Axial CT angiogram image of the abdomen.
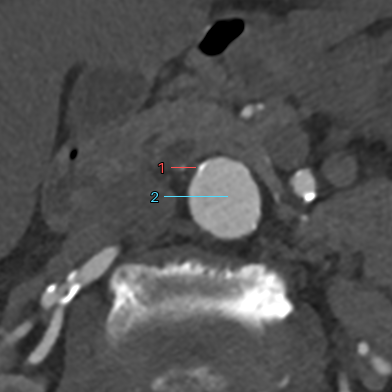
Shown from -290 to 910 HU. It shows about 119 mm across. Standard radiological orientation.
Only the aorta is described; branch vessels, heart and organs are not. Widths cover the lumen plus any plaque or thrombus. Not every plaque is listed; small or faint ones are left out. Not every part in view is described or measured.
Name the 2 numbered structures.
1. Wall calcification in the abdominal aorta.
2. Contrast-filled lumen of the abdominal aorta.
No aneurysm, dissection or stenosis here. Calcified plaque.